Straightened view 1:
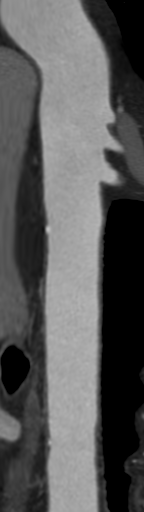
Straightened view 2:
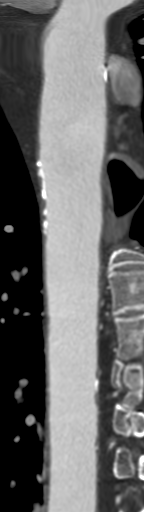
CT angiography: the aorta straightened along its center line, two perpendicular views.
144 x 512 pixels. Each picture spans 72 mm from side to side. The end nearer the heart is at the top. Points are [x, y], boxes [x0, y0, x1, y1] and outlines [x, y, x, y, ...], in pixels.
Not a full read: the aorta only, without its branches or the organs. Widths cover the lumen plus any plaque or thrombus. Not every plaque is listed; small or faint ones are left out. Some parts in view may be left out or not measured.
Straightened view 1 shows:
Aorta from the ascending part to the descending thoracic part [35, 8, 114, 511]: single lumen, without aneurysm or stenosis, greatest width here about 33 mm.
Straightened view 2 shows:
Aorta from the ascending part to the descending thoracic part outline [68, 0, 72, 11, 76, 0, 130, 0, 100, 26, 102, 63, 113, 68, 112, 77, 100, 80, 93, 511, 49, 511, 51, 329, 37, 163, 46, 41]: single lumen, without aneurysm or stenosis, up to about 31 mm wide on this picture. Calcified plaque: [44, 194]; [45, 224]; [96, 383].
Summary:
No aneurysm, dissection or stenosis here. Calcified plaque.